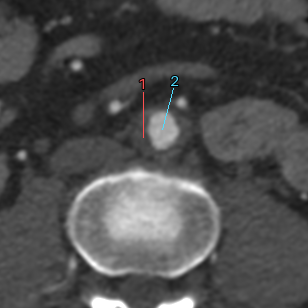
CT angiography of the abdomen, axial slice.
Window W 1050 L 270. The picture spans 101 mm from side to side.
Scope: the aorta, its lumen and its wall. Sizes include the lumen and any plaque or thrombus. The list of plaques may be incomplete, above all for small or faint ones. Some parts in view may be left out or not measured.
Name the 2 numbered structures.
1. Non-calcified plaque or thrombus in the abdominal aorta.
2. Contrast-filled lumen of the abdominal aorta.
Wall thickening (plaque or thrombus) of the abdominal aorta.